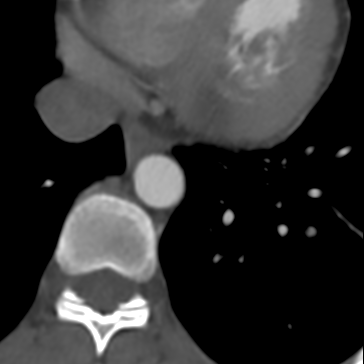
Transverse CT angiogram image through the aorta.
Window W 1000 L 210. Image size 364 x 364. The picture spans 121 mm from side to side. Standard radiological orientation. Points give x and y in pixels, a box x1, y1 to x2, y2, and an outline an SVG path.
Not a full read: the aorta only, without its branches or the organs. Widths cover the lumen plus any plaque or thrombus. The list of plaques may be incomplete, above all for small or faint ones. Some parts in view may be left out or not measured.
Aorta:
Aorta x1=136 y1=154 x2=181 y2=204: normal, about 16 mm across. Lumen: about 410 HU.
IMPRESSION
Normal aorta here.